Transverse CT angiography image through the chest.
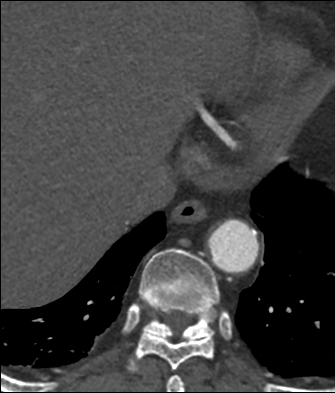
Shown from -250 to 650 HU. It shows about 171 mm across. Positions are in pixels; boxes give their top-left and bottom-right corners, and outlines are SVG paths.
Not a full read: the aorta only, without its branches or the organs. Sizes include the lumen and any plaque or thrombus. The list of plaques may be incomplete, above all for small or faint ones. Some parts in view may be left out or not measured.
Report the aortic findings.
Descending aorta: x1=210 y1=220 x2=257 y2=271
- finding: no aneurysm, dissection or stenosis
- size: about 26 mm across